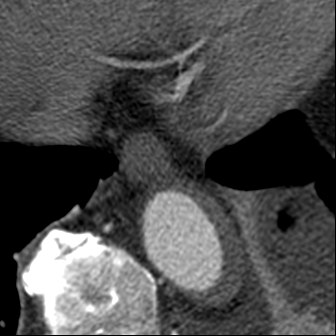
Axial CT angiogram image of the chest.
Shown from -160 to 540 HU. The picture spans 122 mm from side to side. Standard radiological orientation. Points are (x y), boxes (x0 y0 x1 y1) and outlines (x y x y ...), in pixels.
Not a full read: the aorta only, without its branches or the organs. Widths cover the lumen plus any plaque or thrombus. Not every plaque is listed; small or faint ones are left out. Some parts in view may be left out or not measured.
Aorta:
Descending thoracic aorta (141 178 241 304): dissected, with a true and a false lumen, short axis about 31 mm (oblique cut). True lumen: (177 218), near 300 HU. False lumen: (227 284), on the left posterior side, about 60 HU.
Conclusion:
Dissection of the descending thoracic aorta.